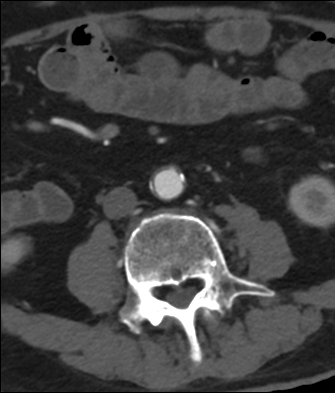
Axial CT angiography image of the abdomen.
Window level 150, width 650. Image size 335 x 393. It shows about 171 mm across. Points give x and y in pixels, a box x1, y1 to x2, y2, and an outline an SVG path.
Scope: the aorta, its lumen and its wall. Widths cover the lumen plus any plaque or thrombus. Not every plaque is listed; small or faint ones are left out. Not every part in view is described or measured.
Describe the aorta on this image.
[{"segment": "abdominal aorta", "location": "outline M163 165L174 166L185 178L184 191L180 197L171 202L159 201L148 188L149 176L155 169Z", "finding": "no aneurysm, dissection or stenosis", "size": "20 x 19 mm", "contrast-filled lumen": "outline M168 169L174 170L178 174L182 181V188L173 197L164 198L160 197L154 189L155 177L163 170Z", "non-calcified plaque or thrombus": "outline M163 165H168L169 168L157 173L154 181H150L149 176L152 172Z, on the right anterior side, about 30 HU", "wall calcification": "(x=181, y=176), on the left anterior side"}]